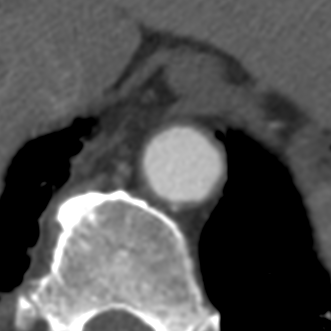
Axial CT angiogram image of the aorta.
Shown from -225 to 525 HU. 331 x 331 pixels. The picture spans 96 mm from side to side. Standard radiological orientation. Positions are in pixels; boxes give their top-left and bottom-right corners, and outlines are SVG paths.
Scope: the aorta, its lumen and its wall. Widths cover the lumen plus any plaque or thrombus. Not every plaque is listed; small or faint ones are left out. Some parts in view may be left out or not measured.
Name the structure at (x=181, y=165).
Patent lumen of the aorta.
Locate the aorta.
Outline M171 129H192L218 155V176L199 199H168L152 187L145 173L148 147L157 136Z.
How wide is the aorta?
Diameter about 21 mm.
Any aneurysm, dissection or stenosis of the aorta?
Not aneurysmal, dissected or narrowed.
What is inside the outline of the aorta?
Patent lumen: near 320 HU.